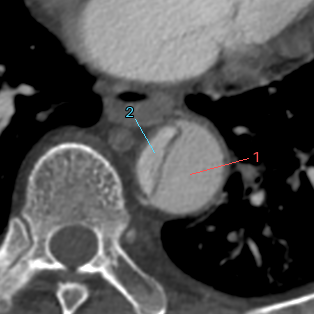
CT angiography of the chest, axial slice.
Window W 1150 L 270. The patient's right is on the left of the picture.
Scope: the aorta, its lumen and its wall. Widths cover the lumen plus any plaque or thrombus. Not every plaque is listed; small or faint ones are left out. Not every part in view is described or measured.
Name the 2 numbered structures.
1. False lumen of the descending thoracic aorta.
2. True lumen of the descending thoracic aorta.
Dissection of the descending thoracic aorta.